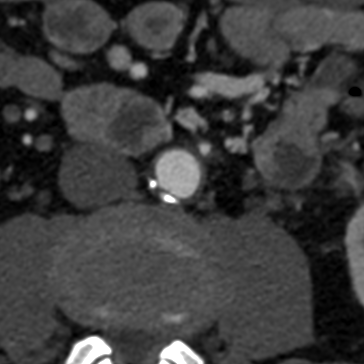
CT angiogram of the abdomen, axial slice.
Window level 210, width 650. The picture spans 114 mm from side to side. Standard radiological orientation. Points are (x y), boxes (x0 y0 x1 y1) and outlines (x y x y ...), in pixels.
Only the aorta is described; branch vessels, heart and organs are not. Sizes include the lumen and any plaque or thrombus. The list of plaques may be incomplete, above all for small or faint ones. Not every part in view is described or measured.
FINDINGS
Abdominal aorta (148 149 198 202): not aneurysmal, dissected or narrowed, measuring 17 by 15 mm. Lumen: near 310 HU. Wall calcification: (153 183), along the right wall; (168 198), on the posterior side.
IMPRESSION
No aneurysm, dissection or stenosis here. Atherosclerosis, with calcified plaque.